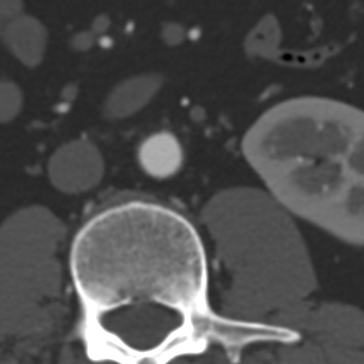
Axial CT angiogram image of the abdomen.
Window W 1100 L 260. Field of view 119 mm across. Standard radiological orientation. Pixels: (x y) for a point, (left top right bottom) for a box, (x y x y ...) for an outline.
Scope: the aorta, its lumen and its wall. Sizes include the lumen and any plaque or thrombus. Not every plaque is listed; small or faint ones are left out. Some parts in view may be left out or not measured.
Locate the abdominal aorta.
(140 133 180 175).
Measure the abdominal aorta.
About 14 mm across.
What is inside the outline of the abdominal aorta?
Contrast-filled lumen: about 450 HU.
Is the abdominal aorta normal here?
Unremarkable.